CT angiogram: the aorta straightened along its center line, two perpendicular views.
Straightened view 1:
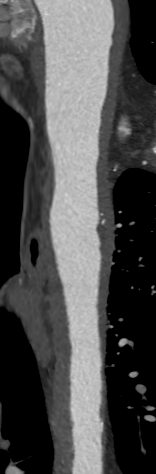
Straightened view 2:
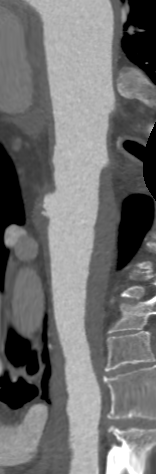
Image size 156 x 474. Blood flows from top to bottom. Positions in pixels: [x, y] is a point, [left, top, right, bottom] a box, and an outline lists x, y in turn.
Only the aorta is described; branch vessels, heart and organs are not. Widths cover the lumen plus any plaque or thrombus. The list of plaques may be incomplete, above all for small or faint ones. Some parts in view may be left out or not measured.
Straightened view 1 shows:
Aorta from the ascending part to the descending thoracic part [32, 34, 125, 473]: dissected, with a true and a false lumen. True lumen: outline [109, 34, 106, 94, 100, 110, 95, 167, 98, 209, 95, 229, 101, 255, 95, 305, 101, 357, 98, 415, 101, 473, 72, 473, 75, 458, 70, 414, 72, 347, 64, 285, 57, 269, 49, 221, 56, 166, 47, 132, 45, 48]. False lumen: [39, 66]; [63, 390]; [106, 231].
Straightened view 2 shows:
Aorta from the ascending part to the descending thoracic part [24, 29, 120, 473]: dissected, with a true and a false lumen. True lumen: [81, 90]. False lumen: [62, 447]; [101, 255].
Summary:
Dissection of the ascending aorta, aortic arch and descending thoracic aorta. Stanford type A dissection, since it involves the ascending aorta.